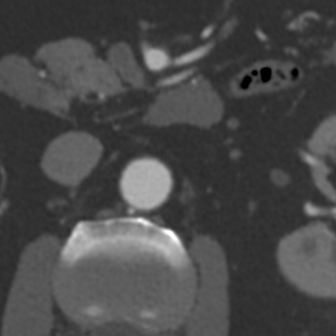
Axial CT angiography image of the abdomen.
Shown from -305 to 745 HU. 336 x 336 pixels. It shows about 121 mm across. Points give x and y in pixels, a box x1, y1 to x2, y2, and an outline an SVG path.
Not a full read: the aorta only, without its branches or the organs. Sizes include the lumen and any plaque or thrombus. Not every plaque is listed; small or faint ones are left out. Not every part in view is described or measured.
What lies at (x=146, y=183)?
Contrast-filled lumen of the abdominal aorta.
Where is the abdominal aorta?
x1=120 y1=158 x2=170 y2=210.
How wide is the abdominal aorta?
Measuring 19 by 18 mm.
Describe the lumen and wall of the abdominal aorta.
Contrast-filled lumen: about 400 HU.
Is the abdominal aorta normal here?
No aneurysm, dissection or stenosis.